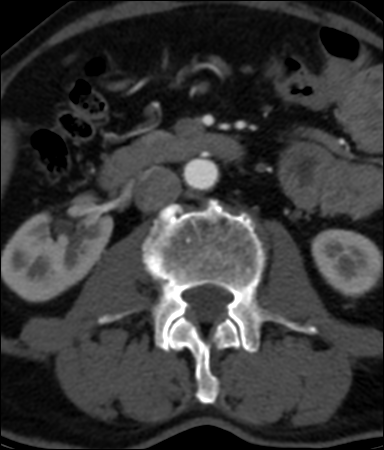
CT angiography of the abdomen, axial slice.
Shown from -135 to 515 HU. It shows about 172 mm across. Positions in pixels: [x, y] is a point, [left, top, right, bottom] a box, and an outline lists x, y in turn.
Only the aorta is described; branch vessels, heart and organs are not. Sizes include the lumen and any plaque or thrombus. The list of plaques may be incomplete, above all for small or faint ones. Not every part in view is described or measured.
Findings:
Abdominal aorta outline [193, 161, 210, 162, 215, 168, 215, 179, 208, 186, 195, 186, 186, 179, 186, 167]: not aneurysmal, dissected or narrowed, measuring 14 by 12 mm. Lumen: about 340 HU.
Conclusion:
No aneurysm, dissection or stenosis here.